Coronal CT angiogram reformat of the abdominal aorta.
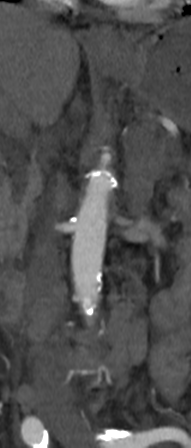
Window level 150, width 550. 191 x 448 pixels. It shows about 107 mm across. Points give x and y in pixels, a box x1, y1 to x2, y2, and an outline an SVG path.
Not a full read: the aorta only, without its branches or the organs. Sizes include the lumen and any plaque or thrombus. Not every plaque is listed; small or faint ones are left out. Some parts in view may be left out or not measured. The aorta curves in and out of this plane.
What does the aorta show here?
Abdominal aorta outline M94 169L109 171L118 183L110 195L111 212L105 221L101 290L93 315H88L77 297L73 279L75 232L66 225L79 214L89 182L85 175Z: not aneurysmal, dissected or narrowed, only partly in this plane. Non-calcified wall material: (x=108, y=201), about 100 HU. Wall calcification: (x=74, y=219); (x=90, y=311); (x=97, y=173); (x=98, y=278); (x=113, y=180).